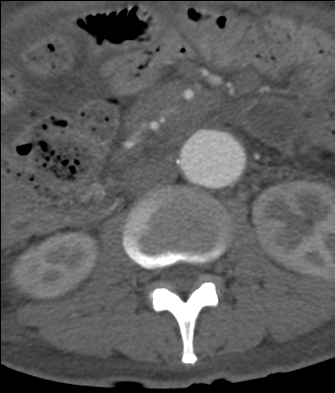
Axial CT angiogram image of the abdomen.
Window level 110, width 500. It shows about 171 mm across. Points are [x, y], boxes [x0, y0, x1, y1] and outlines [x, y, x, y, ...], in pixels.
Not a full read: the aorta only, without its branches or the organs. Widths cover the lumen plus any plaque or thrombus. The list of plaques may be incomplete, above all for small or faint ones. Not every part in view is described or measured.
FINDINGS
Abdominal aorta [179, 130, 244, 186]: aneurysm, 33 x 29 mm. Lumen: near 200 HU.
IMPRESSION
Aneurysm of the abdominal aorta.